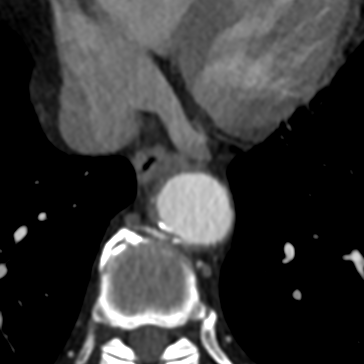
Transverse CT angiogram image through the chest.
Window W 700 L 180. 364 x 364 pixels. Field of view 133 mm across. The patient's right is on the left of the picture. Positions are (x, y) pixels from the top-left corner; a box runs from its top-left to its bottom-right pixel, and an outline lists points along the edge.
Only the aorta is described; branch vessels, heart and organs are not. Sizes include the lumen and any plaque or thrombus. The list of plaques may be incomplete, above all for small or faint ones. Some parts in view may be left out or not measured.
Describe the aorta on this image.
[{"segment": "descending thoracic aorta", "location": "(150, 172)-(232, 243)", "finding": "single lumen, without aneurysm or stenosis", "size": "about 29 mm across", "lumen": "near 360 HU", "non-calcified plaque or thrombus": "(154, 212), on the right side; (157, 187), on the right anterior side"}]